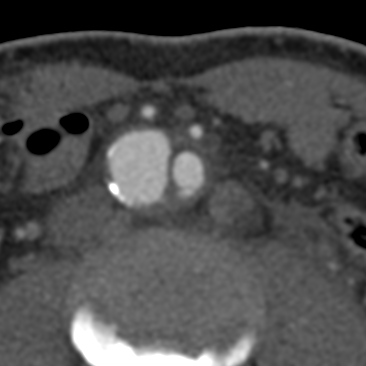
Transverse CT angiogram image through the abdomen.
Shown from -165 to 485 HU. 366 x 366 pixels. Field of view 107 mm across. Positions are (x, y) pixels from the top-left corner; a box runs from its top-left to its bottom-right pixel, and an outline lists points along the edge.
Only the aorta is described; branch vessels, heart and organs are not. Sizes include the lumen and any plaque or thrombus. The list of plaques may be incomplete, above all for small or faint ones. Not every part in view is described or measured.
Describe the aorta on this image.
Abdominal aorta: outline (160, 124) (187, 131) (202, 146) (209, 164) (202, 191) (187, 206) (169, 213) (125, 204) (106, 187) (111, 168) (106, 148) (132, 131)
- finding: dissection, with two lumens
- size: 31 x 26 mm
- true lumen: outline (182, 152) (194, 154) (202, 164) (202, 182) (190, 194) (182, 194) (173, 174) (175, 159), on the left side
- false lumen: outline (132, 131) (160, 131) (170, 148) (160, 199) (148, 204) (137, 204) (122, 192) (108, 161) (115, 143), along the right wall, near 260 HU
- non-calcified plaque or thrombus: outline (168, 169) (180, 188) (179, 194) (190, 195) (193, 200) (178, 211) (148, 211) (151, 202) (161, 199), on the left posterior side; outline (160, 124) (187, 131) (202, 146) (209, 164) (207, 175) (203, 174) (200, 159) (190, 151) (182, 151) (174, 164) (168, 165) (171, 148) (158, 128), on the left anterior side
- wall calcification: (113, 188), on the right posterior side